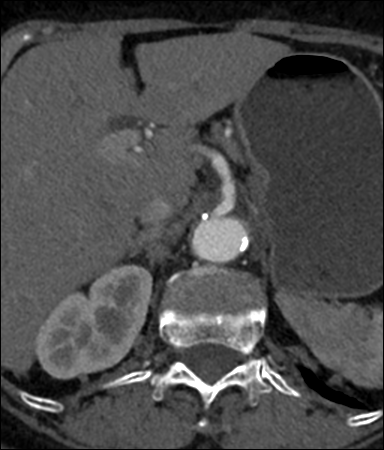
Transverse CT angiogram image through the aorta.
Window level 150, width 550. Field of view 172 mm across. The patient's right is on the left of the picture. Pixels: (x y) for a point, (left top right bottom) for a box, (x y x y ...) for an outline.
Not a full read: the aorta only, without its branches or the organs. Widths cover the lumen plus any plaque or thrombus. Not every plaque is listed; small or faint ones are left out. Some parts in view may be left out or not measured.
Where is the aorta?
(195 218 246 260).
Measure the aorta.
Measuring 24 by 19 mm.
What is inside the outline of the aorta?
Lumen: near 250 HU. Calcified plaque: (244 244), on the left side.
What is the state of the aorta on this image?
No aneurysm, dissection or stenosis.